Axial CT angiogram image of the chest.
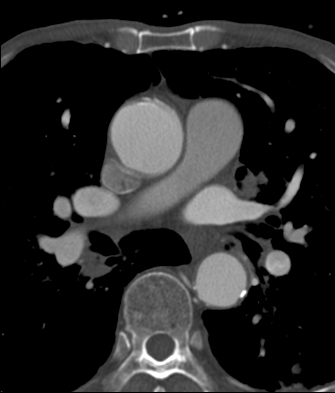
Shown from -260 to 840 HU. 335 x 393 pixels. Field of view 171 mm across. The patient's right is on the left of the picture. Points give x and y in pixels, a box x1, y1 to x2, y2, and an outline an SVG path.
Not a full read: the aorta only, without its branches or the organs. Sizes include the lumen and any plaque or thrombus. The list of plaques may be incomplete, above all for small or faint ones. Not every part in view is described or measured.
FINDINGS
Proximal ascending aorta outline M142 98H157L176 113L181 123L180 155L166 171L158 175H149L127 168L111 141L110 128L118 111L128 103Z: borderline calibre; not dissected or narrowed, about 38 mm across.
Descending aorta outline M215 253H226L235 257L244 269L245 279L248 282V292L229 306H208L197 297L194 290L200 264L209 255Z: not aneurysmal, dissected or narrowed, 28 x 28 mm. Lumen: about 420 HU. Wall calcification: (x=243, y=293), on the left posterior side.
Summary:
Borderline calibre of the proximal ascending aorta. Calcified plaque.